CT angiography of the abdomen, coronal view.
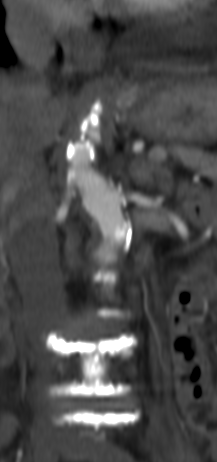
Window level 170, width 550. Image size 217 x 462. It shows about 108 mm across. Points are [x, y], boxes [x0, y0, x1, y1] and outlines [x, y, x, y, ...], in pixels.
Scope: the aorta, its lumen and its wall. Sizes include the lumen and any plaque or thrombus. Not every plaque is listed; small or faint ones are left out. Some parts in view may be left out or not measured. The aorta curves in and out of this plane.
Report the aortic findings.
Aorta from the diaphragm to the abdominal part: [62, 72, 131, 292]
- finding: non-enhancing thickening of the wall that narrows the lumen
- size: only partly in this plane
- patent lumen: outline [84, 146, 90, 157, 86, 168, 107, 188, 123, 197, 119, 209, 125, 225, 117, 223, 112, 232, 113, 239, 124, 237, 120, 243, 111, 244, 110, 238, 104, 236, 97, 218, 85, 205, 84, 191, 76, 183, 72, 184, 67, 176, 72, 165, 70, 159, 78, 148], about 240 HU
- wall thickening: [93, 167]; [99, 281]; [100, 89]
- calcified plaque: [70, 151]; [92, 155]; [94, 120]; [121, 233]; [129, 235]